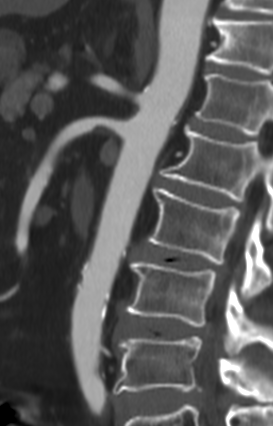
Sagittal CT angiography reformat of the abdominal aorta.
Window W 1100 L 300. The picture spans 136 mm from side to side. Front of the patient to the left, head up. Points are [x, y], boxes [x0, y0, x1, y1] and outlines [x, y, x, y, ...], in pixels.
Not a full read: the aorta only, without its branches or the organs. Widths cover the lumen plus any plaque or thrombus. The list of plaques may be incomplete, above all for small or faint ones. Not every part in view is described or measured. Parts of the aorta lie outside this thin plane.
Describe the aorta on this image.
Aorta from the descending thoracic part to the abdominal part: outline [163, 0, 209, 0, 198, 63, 186, 104, 155, 159, 129, 245, 113, 278, 101, 325, 97, 369, 105, 373, 104, 388, 85, 398, 71, 344, 77, 283, 93, 248, 125, 134, 139, 110, 137, 99, 155, 73]
- finding: no aneurysm, dissection or stenosis
- size: up to about 22 mm wide on this picture
- wall calcification: [103, 313]